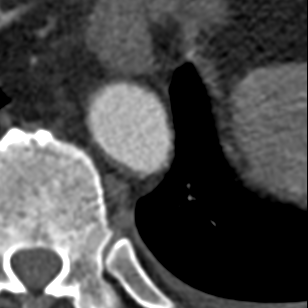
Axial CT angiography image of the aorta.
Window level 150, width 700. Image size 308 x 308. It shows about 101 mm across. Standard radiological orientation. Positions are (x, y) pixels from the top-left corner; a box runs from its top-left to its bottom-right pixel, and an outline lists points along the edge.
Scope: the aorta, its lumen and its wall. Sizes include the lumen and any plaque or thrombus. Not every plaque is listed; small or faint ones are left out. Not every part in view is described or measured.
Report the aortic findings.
[{"segment": "aorta", "location": "(90, 84)-(168, 173)", "finding": "not aneurysmal, dissected or narrowed", "size": "about 24 mm wide, cut at a slant"}]